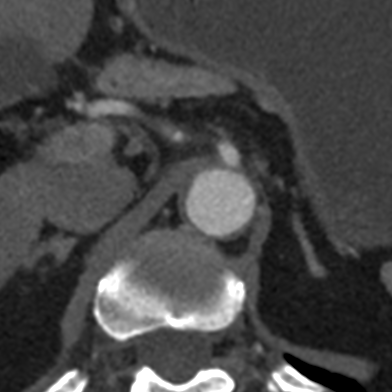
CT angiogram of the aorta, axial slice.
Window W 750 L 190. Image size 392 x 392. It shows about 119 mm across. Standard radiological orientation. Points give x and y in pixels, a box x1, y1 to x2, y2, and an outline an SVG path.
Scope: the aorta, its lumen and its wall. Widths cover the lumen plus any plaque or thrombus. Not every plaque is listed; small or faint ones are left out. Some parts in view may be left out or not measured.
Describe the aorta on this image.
Aorta: x1=180 y1=170 x2=254 y2=234
- finding: not aneurysmal, dissected or narrowed
- size: 23 x 20 mm
- lumen: about 280 HU